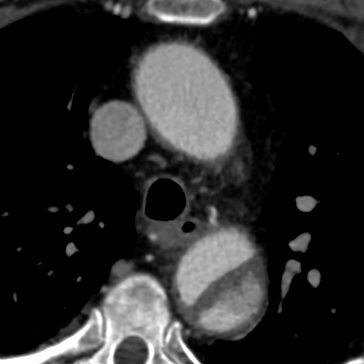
Axial CT angiography image of the chest.
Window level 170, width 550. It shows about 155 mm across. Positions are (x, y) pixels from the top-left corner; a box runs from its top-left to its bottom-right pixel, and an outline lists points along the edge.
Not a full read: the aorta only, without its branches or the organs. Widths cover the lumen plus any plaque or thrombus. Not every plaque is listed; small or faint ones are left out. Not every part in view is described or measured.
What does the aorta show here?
Ascending aorta outline (168, 46) (189, 48) (201, 55) (217, 71) (228, 90) (233, 103) (233, 130) (227, 147) (212, 157) (195, 155) (177, 147) (152, 122) (140, 100) (138, 78) (141, 67) (151, 54): borderline in width, below aneurysm size; no dissection or stenosis, short axis about 35 mm (oblique cut).
Descending aorta outline (215, 227) (238, 230) (256, 245) (263, 258) (269, 285) (266, 307) (261, 315) (247, 328) (230, 334) (215, 334) (195, 326) (176, 303) (173, 290) (177, 259) (184, 245) (195, 234): dissected, with a true and a false lumen, about 41 mm wide, cut at a slant. True lumen: outline (220, 233) (236, 233) (247, 244) (250, 255) (210, 281) (189, 304) (182, 299) (177, 282) (182, 260) (198, 242), on the right anterior side. False lumen: (228, 312), on the posterior side, about 210 HU. Non-calcified wall material: outline (215, 227) (233, 228) (235, 231) (220, 232) (198, 241) (183, 256) (181, 263) (177, 264) (179, 253) (195, 234), along the right anterior wall; outline (239, 233) (256, 245) (263, 258) (269, 285) (266, 307) (246, 326) (257, 312) (262, 295) (257, 280) (248, 271) (235, 288) (212, 295) (192, 323) (176, 303) (173, 282) (178, 283) (181, 299) (187, 305) (194, 302) (210, 282) (251, 255) (252, 250).
The ascending aorta is spared here and on the rest of the scan: Stanford type B.